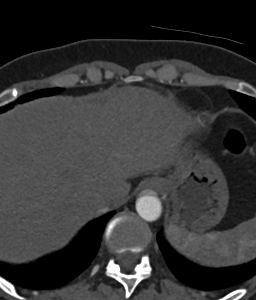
Axial CT angiography image of the aorta.
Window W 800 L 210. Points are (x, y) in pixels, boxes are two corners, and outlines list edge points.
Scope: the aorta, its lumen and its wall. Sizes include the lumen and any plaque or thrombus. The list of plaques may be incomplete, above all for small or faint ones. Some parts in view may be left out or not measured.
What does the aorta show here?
Aorta: (137, 197)-(159, 219)
- finding: no aneurysm, dissection or stenosis